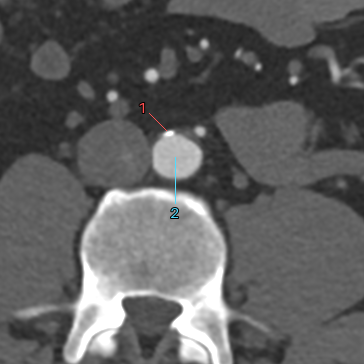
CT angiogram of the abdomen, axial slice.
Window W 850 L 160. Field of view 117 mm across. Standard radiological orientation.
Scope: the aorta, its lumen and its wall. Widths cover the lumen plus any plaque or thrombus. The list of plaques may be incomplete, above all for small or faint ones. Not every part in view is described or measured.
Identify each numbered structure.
1. Calcified plaque in the abdominal aorta.
2. Contrast-filled lumen of the abdominal aorta.
No aneurysm, dissection or stenosis here. Atherosclerosis, with aortic wall calcification.